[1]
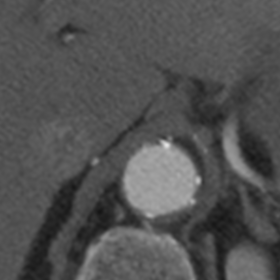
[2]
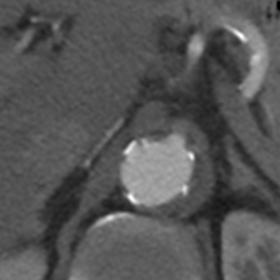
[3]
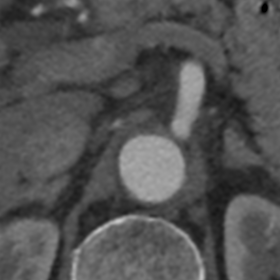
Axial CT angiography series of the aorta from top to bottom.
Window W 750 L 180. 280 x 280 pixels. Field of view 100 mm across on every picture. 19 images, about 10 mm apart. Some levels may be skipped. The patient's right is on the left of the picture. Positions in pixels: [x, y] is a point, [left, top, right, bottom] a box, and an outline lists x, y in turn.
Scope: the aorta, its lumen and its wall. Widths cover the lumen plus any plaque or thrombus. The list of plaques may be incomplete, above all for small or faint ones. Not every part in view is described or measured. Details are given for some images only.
Image 3. Aorta [119, 134, 184, 201]: not aneurysmal, dissected or narrowed, diameter about 24 mm.
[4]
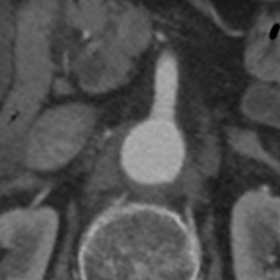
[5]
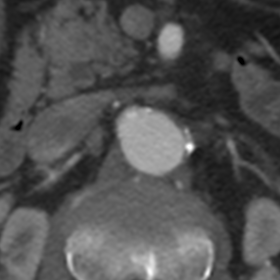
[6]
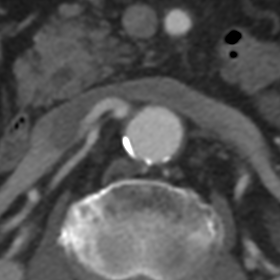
Image 6. Abdominal aorta [123, 104, 182, 165]: no aneurysm, dissection or stenosis, 22 x 20 mm. Wall calcification: [126, 143], along the right posterior wall; [148, 161], along the posterior wall.
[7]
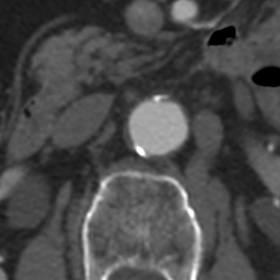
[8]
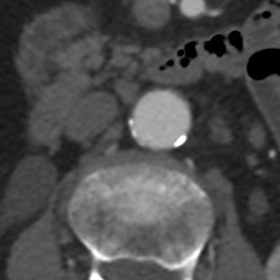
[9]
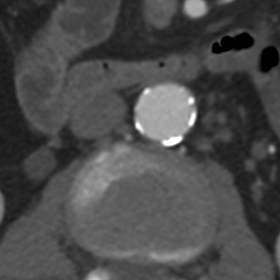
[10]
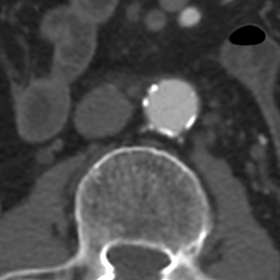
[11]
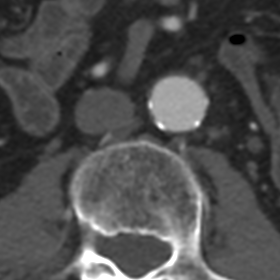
Image 9. Abdominal aorta [134, 82, 195, 145]: not aneurysmal, dissected or narrowed, 23 x 22 mm. Wall calcification: [138, 125], on the right posterior side; [173, 141], along the posterior wall; [191, 121], along the left wall.
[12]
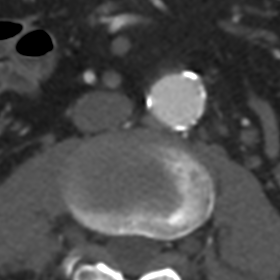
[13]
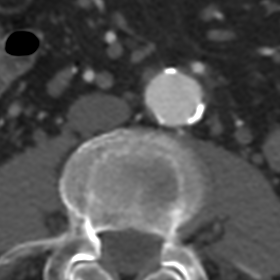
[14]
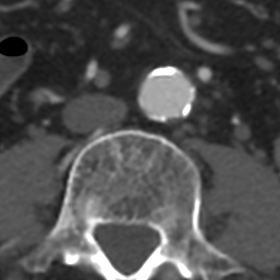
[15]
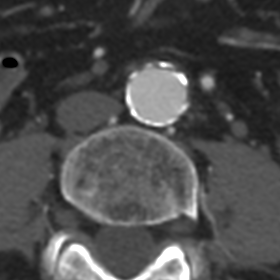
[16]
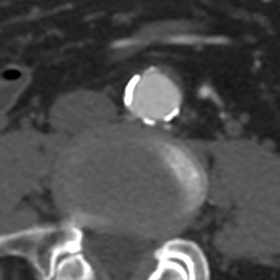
Image 13. Abdominal aorta [144, 67, 205, 126]: not aneurysmal, dissected or narrowed, diameter about 22 mm. Wall calcification: [161, 120], on the right posterior side; [171, 71], along the anterior wall; [200, 109], on the left posterior side.
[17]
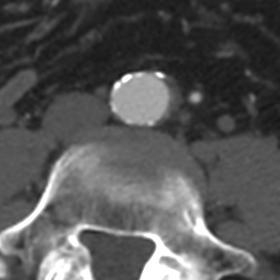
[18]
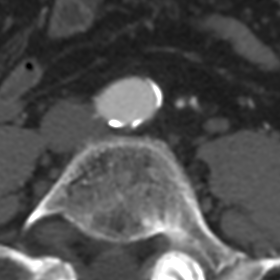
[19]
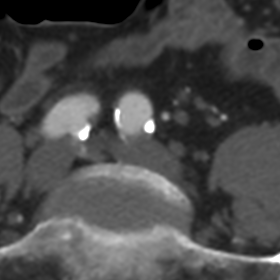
Image 18. Abdominal aorta [95, 78, 158, 128]: single lumen, without aneurysm or stenosis, about 18 mm wide, cut at a slant. Wall calcification: [114, 123], along the right posterior wall; [136, 122], along the posterior wall; [158, 96], along the left wall.
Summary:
No aneurysm, dissection or stenosis on these images. Atherosclerosis, with calcified plaque.